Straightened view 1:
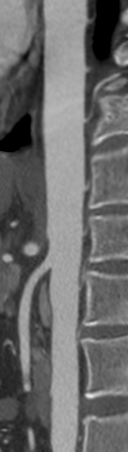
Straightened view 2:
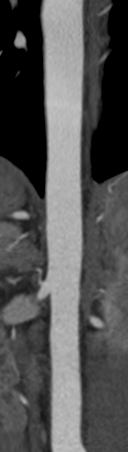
CT angiography: the aorta straightened along its center line, two perpendicular views.
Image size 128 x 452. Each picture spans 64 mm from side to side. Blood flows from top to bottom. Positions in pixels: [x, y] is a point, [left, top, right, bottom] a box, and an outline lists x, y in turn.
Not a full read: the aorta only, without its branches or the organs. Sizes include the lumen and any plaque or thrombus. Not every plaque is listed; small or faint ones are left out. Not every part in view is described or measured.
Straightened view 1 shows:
Aorta from the descending thoracic part to the abdominal part [43, 0, 86, 451]: unremarkable, greatest width here about 20 mm.
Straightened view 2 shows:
Aorta from the descending thoracic part to the abdominal part [42, 0, 85, 451]: normal, greatest width here about 20 mm.
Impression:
Normal aorta here.